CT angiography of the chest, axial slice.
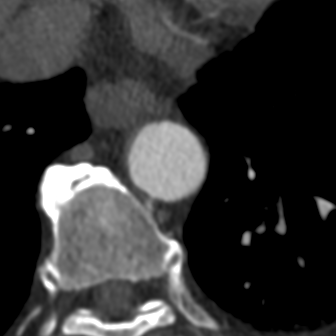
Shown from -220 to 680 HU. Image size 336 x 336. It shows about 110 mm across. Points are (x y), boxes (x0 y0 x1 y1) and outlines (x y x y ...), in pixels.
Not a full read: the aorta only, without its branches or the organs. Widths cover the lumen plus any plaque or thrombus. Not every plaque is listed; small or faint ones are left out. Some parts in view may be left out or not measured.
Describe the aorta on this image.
[{"segment": "descending thoracic aorta", "location": "(129 122 206 199)", "finding": "single lumen, without aneurysm or stenosis", "size": "diameter about 26 mm", "contrast-filled lumen": "about 410 HU"}]